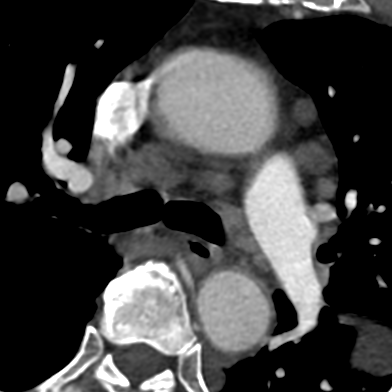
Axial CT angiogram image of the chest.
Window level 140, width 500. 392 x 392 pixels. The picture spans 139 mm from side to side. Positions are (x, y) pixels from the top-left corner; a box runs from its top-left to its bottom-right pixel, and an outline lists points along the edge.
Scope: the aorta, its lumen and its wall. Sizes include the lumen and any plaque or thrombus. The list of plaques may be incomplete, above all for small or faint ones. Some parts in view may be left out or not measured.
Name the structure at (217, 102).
Lumen of the ascending aorta.
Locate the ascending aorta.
(154, 50)-(277, 155).
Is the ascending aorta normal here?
Borderline in width, below aneurysm size; no dissection or stenosis.
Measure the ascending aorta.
Short axis about 36 mm (oblique cut).
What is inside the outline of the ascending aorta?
Lumen: about 220 HU.
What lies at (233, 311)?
Lumen of the descending aorta.
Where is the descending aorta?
(196, 269)-(269, 350).
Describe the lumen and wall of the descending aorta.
Lumen: near 210 HU.
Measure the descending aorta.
Measuring 30 by 25 mm.
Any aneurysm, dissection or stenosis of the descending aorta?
Not aneurysmal, dissected or narrowed.